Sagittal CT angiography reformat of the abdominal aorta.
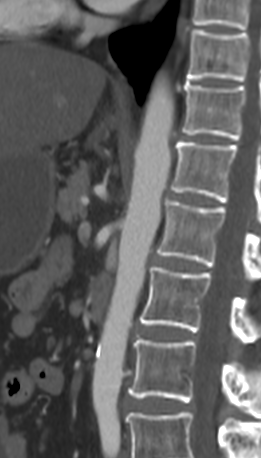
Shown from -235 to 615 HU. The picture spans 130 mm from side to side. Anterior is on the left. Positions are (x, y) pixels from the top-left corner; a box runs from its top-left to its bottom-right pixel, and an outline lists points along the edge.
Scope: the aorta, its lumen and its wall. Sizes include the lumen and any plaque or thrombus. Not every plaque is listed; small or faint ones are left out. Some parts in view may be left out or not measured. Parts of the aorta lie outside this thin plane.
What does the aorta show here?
Abdominal aorta outline (156, 92) (170, 102) (169, 164) (126, 329) (120, 364) (124, 374) (115, 400) (118, 427) (100, 427) (93, 394) (96, 350) (117, 286) (122, 224) (129, 212) (136, 153) (144, 131) (141, 118): no aneurysm, dissection or stenosis, up to about 16 mm wide on this picture. Wall calcification: (98, 353).